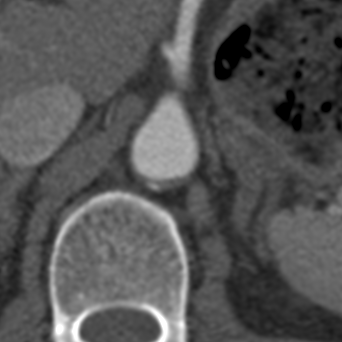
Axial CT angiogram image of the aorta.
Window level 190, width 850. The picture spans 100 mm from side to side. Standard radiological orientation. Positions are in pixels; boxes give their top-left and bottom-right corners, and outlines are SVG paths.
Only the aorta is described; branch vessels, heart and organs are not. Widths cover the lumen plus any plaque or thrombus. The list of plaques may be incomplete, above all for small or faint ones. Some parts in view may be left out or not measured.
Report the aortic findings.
Aorta: x1=133 y1=114 x2=196 y2=187
- finding: not aneurysmal, dissected or narrowed
- size: 22 x 19 mm